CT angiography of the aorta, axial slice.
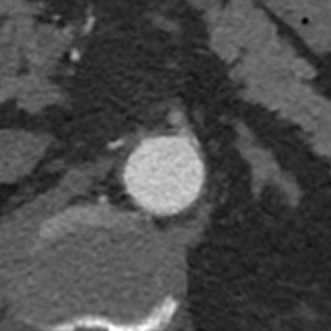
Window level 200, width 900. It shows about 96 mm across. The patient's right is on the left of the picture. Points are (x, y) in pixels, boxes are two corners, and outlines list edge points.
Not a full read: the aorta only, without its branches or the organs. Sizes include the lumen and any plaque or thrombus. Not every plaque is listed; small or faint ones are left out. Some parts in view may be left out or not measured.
Findings:
Aorta outline (162, 135) (191, 135) (197, 140) (197, 157) (202, 162) (202, 184) (197, 196) (176, 213) (155, 213) (143, 208) (127, 192) (124, 182) (124, 166) (136, 147) (145, 138): no aneurysm, dissection or stenosis, 24 x 22 mm.
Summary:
No aneurysm, dissection or stenosis here.